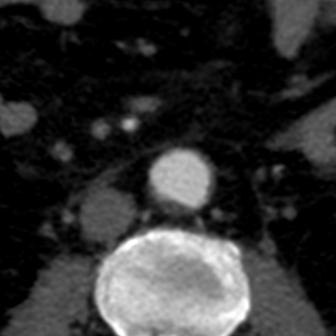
CT angiogram of the abdomen, axial slice.
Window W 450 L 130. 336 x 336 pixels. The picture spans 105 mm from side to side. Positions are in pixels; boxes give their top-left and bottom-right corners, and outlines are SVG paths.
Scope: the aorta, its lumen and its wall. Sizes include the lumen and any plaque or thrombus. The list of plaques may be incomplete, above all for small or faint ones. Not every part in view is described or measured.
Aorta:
Abdominal aorta x1=147 y1=149 x2=213 y2=214: single lumen, without aneurysm or stenosis, about 21 mm across. Patent lumen: (x=181, y=176), near 230 HU. Non-calcified plaque or thrombus: (x=170, y=205), on the right posterior side; (x=209, y=190), on the left side.
Impression:
No aneurysm, dissection or stenosis here. Atherosclerosis, with non-calcified plaque or thrombus.